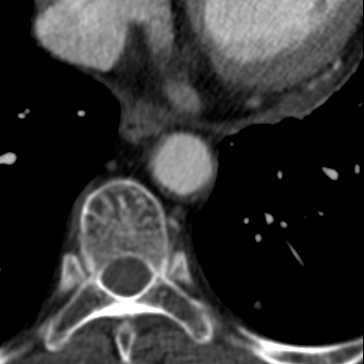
Axial CT angiogram image of the chest.
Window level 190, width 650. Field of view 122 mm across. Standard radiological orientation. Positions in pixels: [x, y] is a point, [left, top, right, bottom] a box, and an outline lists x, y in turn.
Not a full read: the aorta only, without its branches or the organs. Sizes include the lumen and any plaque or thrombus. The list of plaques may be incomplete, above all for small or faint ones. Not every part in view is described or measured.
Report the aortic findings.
Descending thoracic aorta outline [173, 137, 196, 139, 208, 157, 208, 175, 195, 188, 185, 192, 178, 192, 166, 184, 157, 173, 157, 157]: single lumen, without aneurysm or stenosis, about 18 mm across. Lumen: about 280 HU.